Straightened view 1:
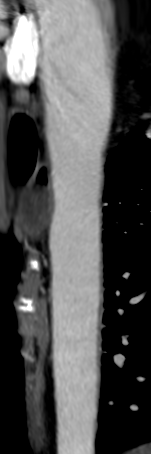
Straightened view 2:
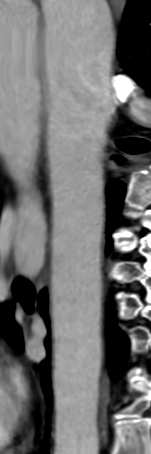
CT angiogram: the aorta straightened along its center line, two perpendicular views.
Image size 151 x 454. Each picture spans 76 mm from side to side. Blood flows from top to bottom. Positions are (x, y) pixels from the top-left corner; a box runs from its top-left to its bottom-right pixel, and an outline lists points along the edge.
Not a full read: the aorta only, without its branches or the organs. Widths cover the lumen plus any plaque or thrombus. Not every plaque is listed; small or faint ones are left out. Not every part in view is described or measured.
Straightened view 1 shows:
Aorta from the ascending part to the descending thoracic part (30, 0)-(117, 453): slightly wide in the ascending part (borderline), with no dissection or stenosis, up to about 36 mm wide on this picture. Non-calcified plaque or thrombus: outline (95, 0) (114, 0) (115, 2) (116, 8) (111, 20) (117, 29) (115, 39) (117, 43) (112, 47) (107, 45) (100, 9), near 110 HU.
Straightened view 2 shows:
Aorta from the ascending part to the descending thoracic part (40, 0)-(116, 453): borderline in width in the ascending part, below aneurysm size; no dissection or stenosis, greatest width here about 36 mm.
Impression:
Borderline calibre of the ascending aorta. Atherosclerosis, with non-calcified plaque or thrombus.